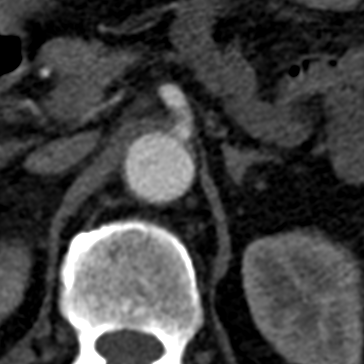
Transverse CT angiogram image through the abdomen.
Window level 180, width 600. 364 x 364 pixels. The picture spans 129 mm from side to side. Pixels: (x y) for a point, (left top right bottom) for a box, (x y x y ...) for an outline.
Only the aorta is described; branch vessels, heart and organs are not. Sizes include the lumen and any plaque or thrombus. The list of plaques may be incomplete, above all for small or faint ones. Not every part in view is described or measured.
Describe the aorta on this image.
Abdominal aorta: (127 134 192 201)
- finding: no aneurysm, dissection or stenosis
- size: about 24 mm across
- contrast-filled lumen: near 280 HU